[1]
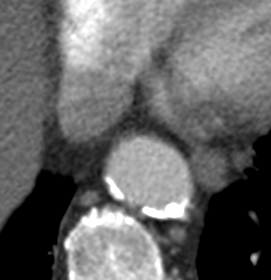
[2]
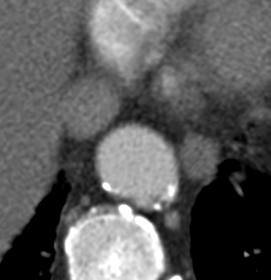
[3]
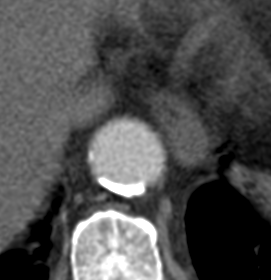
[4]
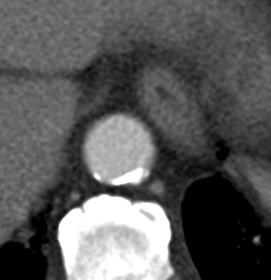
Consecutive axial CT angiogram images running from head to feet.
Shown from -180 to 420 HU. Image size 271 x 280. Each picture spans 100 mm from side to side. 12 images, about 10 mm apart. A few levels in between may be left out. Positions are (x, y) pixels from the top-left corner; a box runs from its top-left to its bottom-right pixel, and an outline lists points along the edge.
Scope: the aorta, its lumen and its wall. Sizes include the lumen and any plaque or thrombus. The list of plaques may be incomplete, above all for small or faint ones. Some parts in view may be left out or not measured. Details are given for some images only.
Image 1. Descending aorta outline (136, 136) (147, 136) (172, 147) (185, 162) (191, 184) (189, 201) (141, 210) (123, 199) (123, 193) (108, 177) (108, 161) (123, 140) (132, 140): not aneurysmal, dissected or narrowed, short axis about 25 mm (oblique cut).
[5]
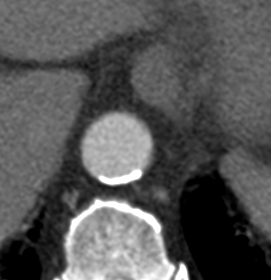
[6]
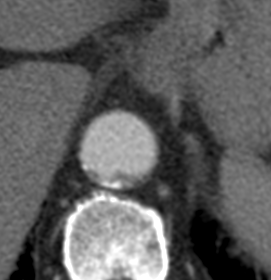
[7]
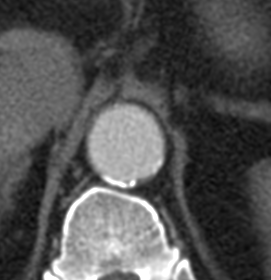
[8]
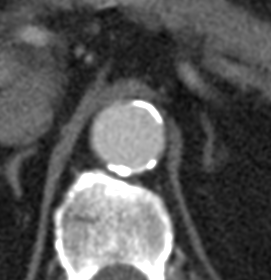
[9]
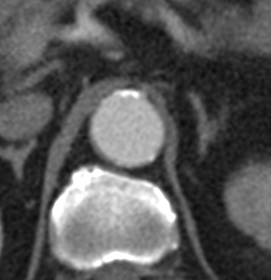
Image 5. Descending aorta outline (114, 113) (132, 116) (147, 129) (151, 139) (151, 150) (142, 173) (127, 183) (104, 183) (83, 157) (83, 140) (90, 128) (101, 118): no aneurysm, dissection or stenosis, about 26 mm across. Calcified plaque: (135, 175), on the posterior side.
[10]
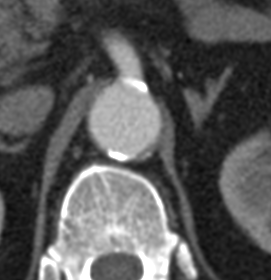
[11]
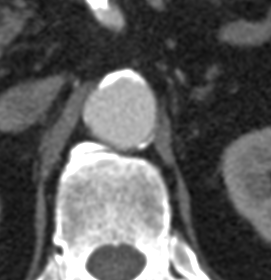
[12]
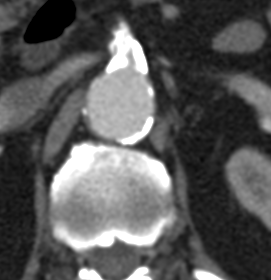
Image 11. Aorta outline (110, 71) (132, 71) (145, 82) (155, 99) (155, 133) (144, 146) (118, 148) (98, 137) (85, 121) (88, 95): no aneurysm, dissection or stenosis, diameter about 28 mm. Calcified plaque: (109, 79), along the anterior wall.
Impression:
Mild dilatation of the aorta, seen on image 7. No dissection or stenosis on these images. Calcified plaque and non-calcified plaque or thrombus.